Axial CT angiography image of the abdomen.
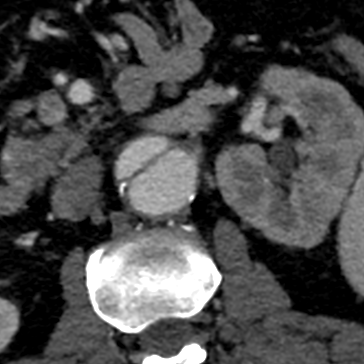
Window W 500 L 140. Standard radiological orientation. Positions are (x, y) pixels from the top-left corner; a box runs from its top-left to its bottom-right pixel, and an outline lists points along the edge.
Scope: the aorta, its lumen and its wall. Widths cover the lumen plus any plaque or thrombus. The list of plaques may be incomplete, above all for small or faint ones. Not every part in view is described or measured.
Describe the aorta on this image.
[{"segment": "abdominal aorta", "location": "(114, 135)-(197, 216)", "finding": "dissection, with two lumens", "true lumen": "outline (146, 135) (163, 135) (170, 142) (169, 153) (148, 172) (139, 167) (131, 175) (137, 178) (135, 183) (126, 186) (124, 182) (132, 177) (117, 178) (114, 173) (116, 161) (130, 142), on the right anterior side", "false lumen": "outline (175, 148) (186, 151) (187, 155) (194, 153) (197, 156) (195, 193) (175, 213) (148, 216) (130, 204) (128, 190), along the left posterior wall, near 210 HU", "wall calcification": "(123, 184), on the right side; (191, 197), on the left posterior side"}]